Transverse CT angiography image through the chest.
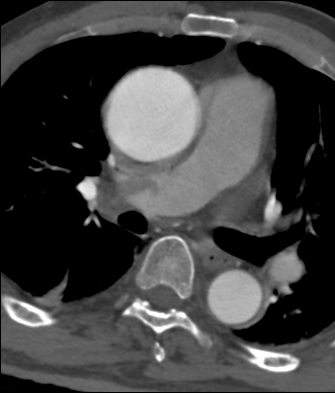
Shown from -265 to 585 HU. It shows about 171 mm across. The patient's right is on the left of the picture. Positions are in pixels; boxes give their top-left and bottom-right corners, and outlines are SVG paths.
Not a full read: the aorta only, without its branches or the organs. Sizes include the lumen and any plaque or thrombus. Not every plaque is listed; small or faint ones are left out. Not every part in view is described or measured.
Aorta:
Ascending aorta x1=107 y1=68 x2=199 y2=160: aneurysmal dilatation, 49 x 46 mm.
Descending aorta x1=210 y1=271 x2=260 y2=323: not aneurysmal, dissected or narrowed, diameter about 26 mm.
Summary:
Aneurysm of the ascending aorta.